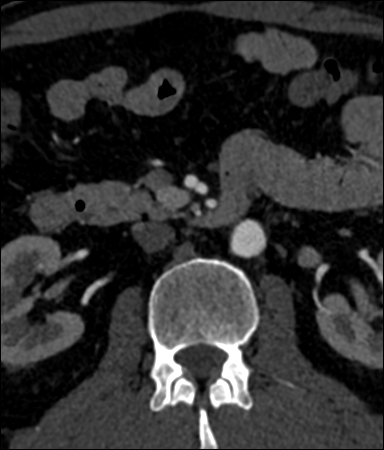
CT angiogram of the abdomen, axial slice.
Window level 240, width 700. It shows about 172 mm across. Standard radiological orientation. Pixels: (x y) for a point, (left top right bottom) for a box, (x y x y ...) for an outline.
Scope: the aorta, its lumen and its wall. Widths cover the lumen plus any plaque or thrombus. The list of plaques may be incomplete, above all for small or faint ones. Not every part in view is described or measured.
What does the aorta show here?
Abdominal aorta: (233 221 264 255)
- finding: no aneurysm, dissection or stenosis
- size: measuring 16 by 14 mm
- lumen: about 340 HU